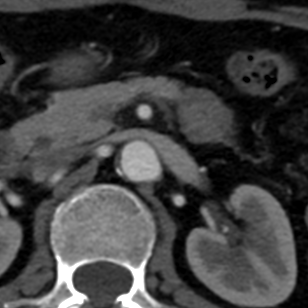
CT angiogram of the abdomen, axial slice.
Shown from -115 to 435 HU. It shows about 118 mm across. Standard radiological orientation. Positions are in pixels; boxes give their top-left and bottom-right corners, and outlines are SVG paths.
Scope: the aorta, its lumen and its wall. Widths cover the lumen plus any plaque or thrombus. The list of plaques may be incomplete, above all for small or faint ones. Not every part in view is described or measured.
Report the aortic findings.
Abdominal aorta x1=122 y1=142 x2=158 y2=180: no aneurysm, dissection or stenosis, 16 x 14 mm.